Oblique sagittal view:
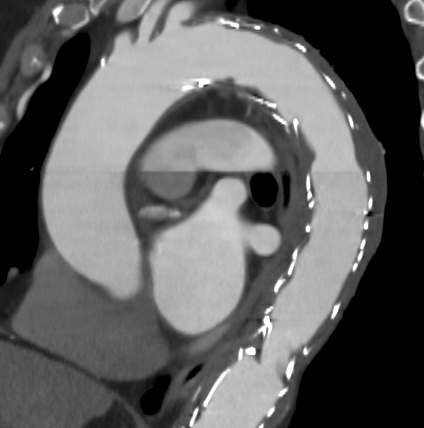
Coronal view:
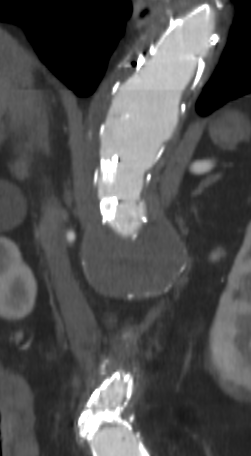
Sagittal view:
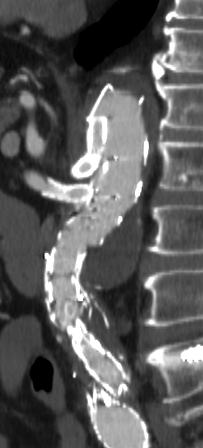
Oblique sagittal, coronal and sagittal CT reformats along the aorta.
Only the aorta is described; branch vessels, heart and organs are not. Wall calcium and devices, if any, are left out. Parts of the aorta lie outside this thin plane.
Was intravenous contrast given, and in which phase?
Contrast-enhanced, arterial phase.
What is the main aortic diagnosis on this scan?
Diagnosis for the scan as a whole: aortic aneurysm.